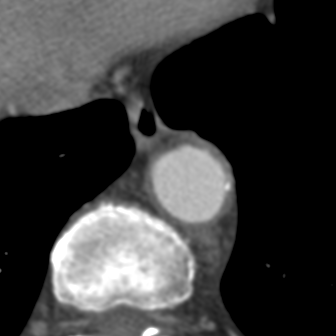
CT angiography of the aorta, axial slice.
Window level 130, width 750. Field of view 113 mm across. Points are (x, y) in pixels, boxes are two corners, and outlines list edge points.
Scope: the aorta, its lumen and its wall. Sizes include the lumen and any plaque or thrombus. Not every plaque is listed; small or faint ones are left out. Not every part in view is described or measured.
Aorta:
Aorta (154, 147)-(229, 220): not aneurysmal, dissected or narrowed, about 25 mm across. Patent lumen: about 290 HU.
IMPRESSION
No aneurysm, dissection or stenosis here.